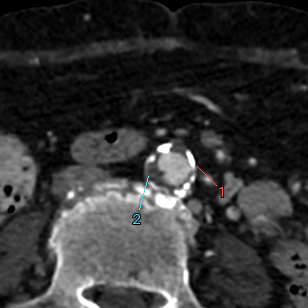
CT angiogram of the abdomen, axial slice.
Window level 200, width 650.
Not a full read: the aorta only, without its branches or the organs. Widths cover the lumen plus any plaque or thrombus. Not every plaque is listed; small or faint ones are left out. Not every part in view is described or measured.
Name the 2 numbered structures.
1. Wall calcification in the abdominal aorta.
2. Non-calcified plaque or thrombus in the abdominal aorta.
Stenosis of the abdominal aorta. Aortic wall calcification.